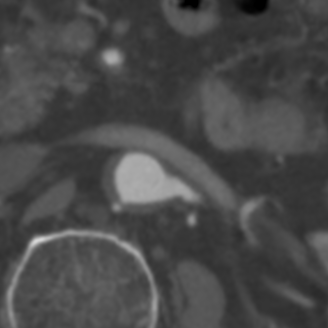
Axial CT angiography image of the abdomen.
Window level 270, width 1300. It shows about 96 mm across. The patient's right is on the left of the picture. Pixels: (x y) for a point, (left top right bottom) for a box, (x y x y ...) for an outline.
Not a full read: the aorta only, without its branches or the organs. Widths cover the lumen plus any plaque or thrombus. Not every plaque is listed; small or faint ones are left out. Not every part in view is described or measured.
FINDINGS
Abdominal aorta outline (130 152 153 156 170 177 170 196 148 213 125 208 104 187 109 163): not aneurysmal, dissected or narrowed, measuring 20 by 17 mm. Lumen: (140 178). Non-calcified plaque or thrombus: (108 183), on the right side; (141 208), on the posterior side.
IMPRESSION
No aneurysm, dissection or stenosis here. Atherosclerosis, with non-calcified plaque or thrombus.